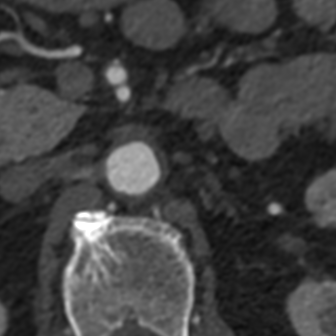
Axial CT angiography image of the abdomen.
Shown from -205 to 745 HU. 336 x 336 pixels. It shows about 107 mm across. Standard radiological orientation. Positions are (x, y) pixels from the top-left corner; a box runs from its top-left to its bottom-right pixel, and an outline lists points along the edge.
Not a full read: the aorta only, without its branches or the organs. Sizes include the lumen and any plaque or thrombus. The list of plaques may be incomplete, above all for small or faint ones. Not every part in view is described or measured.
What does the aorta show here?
Abdominal aorta outline (132, 141) (156, 143) (169, 161) (167, 179) (156, 190) (141, 195) (119, 192) (107, 178) (107, 158) (118, 147): single lumen, without aneurysm or stenosis, measuring 21 by 17 mm. Lumen: about 410 HU. Non-calcified wall material: outline (151, 143) (156, 143) (167, 154) (169, 173) (163, 183) (159, 182) (161, 170), along the left wall, near 30 HU.